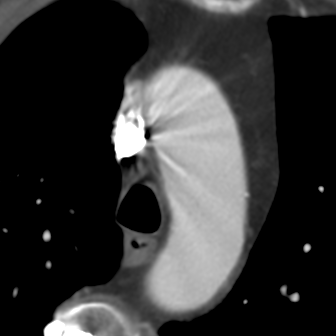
Transverse CT angiogram image through the upper chest.
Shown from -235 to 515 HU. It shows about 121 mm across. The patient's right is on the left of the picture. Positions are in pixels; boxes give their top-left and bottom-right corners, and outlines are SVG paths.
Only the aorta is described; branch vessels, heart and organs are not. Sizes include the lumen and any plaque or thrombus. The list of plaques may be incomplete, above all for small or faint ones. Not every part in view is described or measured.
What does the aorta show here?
Aortic arch outline M169 67L203 74L226 101L237 129L246 183L239 256L205 303L184 310L160 305L148 286L150 271L171 235L172 211L152 146L157 127L143 120L141 100L146 84Z: no aneurysm, dissection or stenosis, cut lengthwise, about 30 mm wide.